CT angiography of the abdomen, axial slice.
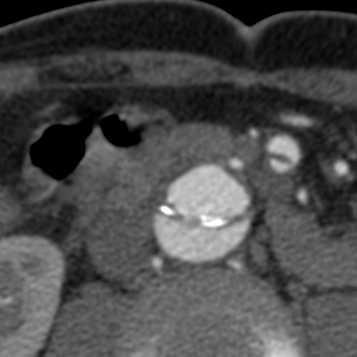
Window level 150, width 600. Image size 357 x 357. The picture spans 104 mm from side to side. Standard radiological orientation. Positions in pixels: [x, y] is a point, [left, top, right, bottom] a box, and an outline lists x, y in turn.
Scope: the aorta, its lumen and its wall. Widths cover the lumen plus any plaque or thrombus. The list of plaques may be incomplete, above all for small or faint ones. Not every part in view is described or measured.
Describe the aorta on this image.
[{"segment": "abdominal aorta", "location": "[155, 165, 246, 258]", "finding": "dissected, with a true and a false lumen", "size": "29 x 25 mm", "true lumen": "[209, 190], along the anterior wall", "false lumen": "outline [156, 216, 192, 227, 193, 234, 202, 227, 223, 229, 236, 223, 244, 223, 244, 233, 221, 256, 181, 258, 162, 246, 155, 230], along the posterior wall, near 270 HU", "wall calcification": "[165, 209], on the right side; [217, 222], along the left posterior wall"}]